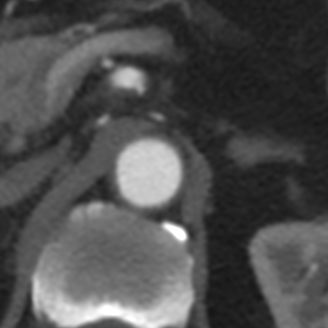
Transverse CT angiogram image through the aorta.
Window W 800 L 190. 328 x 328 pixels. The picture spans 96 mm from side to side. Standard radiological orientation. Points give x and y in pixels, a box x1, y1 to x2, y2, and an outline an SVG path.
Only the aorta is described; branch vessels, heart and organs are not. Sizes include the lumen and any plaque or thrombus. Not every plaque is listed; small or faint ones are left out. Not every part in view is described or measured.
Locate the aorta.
x1=118 y1=139 x2=181 y2=207.
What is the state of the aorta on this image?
Not aneurysmal, dissected or narrowed.
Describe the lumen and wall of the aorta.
Contrast-filled lumen: about 420 HU.
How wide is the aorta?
About 19 mm across.